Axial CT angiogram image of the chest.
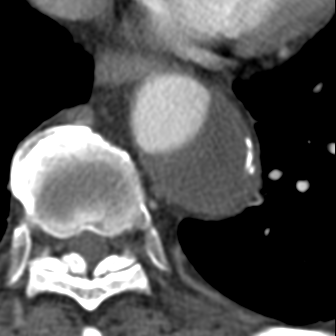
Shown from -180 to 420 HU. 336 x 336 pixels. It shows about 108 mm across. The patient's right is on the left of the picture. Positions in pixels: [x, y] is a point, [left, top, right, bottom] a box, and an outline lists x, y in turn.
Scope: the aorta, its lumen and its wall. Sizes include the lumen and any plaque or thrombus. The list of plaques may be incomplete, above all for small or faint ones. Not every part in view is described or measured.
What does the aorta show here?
Descending aorta: [132, 73, 258, 215]
- finding: dissection
- size: about 35 mm wide, cut at a slant
- true lumen: [168, 112], along the right anterior wall, about 280 HU
- non-calcified plaque or thrombus: outline [210, 89, 233, 102, 256, 139, 256, 152, 246, 158, 244, 184, 257, 172, 258, 188, 250, 202, 231, 215, 199, 215, 173, 203, 161, 193, 143, 159, 144, 153, 168, 154, 199, 131, 211, 98], along the left posterior wall